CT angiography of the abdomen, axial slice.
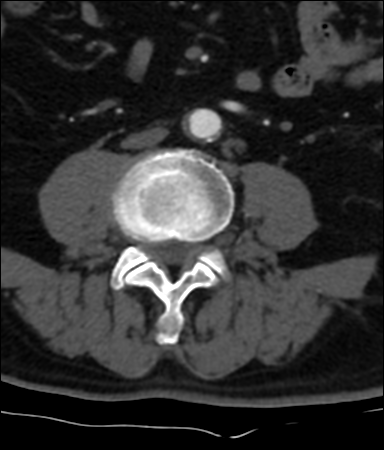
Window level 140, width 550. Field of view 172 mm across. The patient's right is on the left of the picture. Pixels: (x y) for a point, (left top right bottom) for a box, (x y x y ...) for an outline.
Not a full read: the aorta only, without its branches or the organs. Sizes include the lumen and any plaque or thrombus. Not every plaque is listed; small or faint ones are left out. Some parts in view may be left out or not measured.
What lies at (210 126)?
Patent lumen of the abdominal aorta.
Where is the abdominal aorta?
(185 110 219 138).
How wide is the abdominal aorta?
Short axis about 13 mm (oblique cut).
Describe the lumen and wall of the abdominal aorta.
Patent lumen: (210 126), near 270 HU.
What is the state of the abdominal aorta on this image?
Not aneurysmal, dissected or narrowed.